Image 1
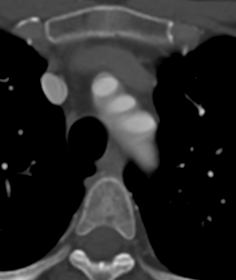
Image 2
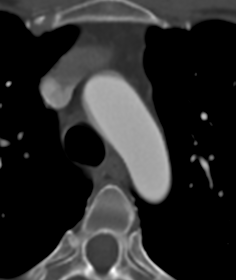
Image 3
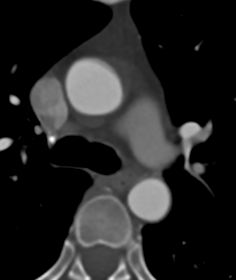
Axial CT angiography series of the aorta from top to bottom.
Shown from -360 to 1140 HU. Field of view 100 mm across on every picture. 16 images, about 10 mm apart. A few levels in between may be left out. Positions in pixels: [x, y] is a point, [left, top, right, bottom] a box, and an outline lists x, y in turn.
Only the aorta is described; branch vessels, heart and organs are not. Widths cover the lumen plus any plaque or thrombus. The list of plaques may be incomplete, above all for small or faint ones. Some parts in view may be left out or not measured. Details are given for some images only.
Image 2. Aortic arch outline [105, 73, 120, 76, 136, 92, 160, 132, 169, 165, 169, 185, 159, 200, 148, 200, 137, 190, 124, 160, 89, 120, 83, 105, 83, 91, 93, 76]: normal, seen along its length, about 22 mm in width.
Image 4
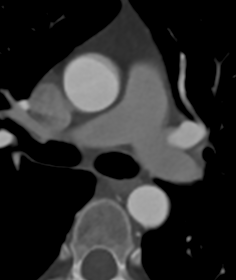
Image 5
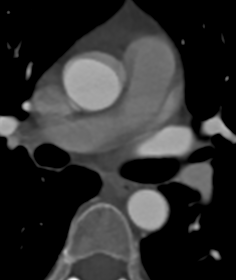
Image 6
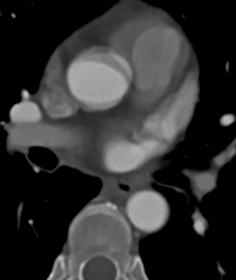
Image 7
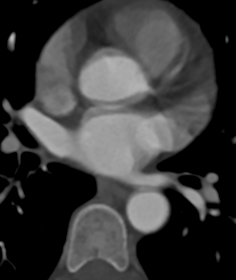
Image 4. Ascending aorta [64, 54, 118, 111]: unremarkable, diameter about 24 mm. Descending aorta [127, 185, 167, 227]: unremarkable, diameter about 18 mm.
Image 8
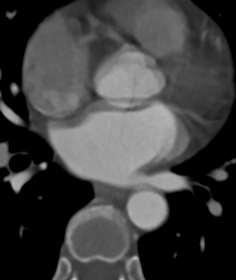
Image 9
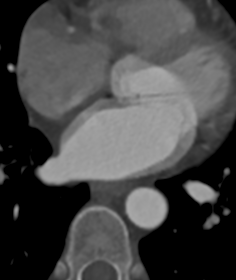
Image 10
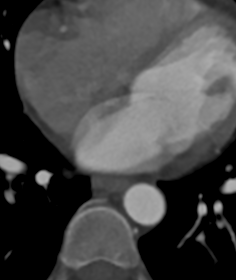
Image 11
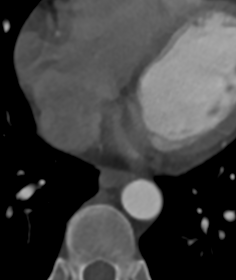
Image 10. Descending aorta [124, 183, 163, 224]: normal, measuring 19 by 16 mm.
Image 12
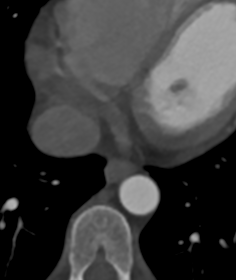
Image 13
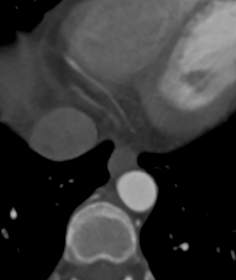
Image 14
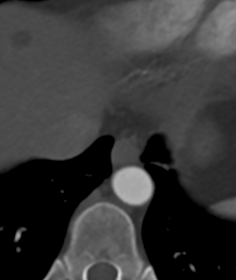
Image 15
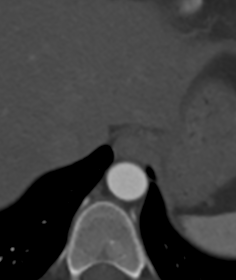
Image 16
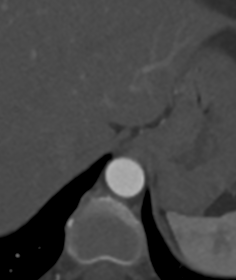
Image 12. Descending aorta [119, 176, 158, 214]: normal, about 17 mm across.
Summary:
No aneurysm, dissection or stenosis on these images.